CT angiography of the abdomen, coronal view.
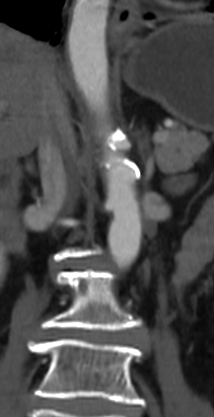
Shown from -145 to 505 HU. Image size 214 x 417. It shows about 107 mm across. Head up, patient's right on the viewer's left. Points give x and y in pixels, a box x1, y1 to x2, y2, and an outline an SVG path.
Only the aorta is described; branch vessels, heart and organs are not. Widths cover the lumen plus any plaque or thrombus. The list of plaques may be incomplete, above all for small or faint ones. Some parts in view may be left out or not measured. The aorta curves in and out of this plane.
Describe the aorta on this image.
Aorta from the descending thoracic part to the abdominal part: x1=63 y1=0 x2=107 y2=104
- finding: single lumen, without aneurysm or stenosis
- size: greatest width here about 20 mm
- non-calcified plaque or thrombus: outline M65 47L69 48L72 71L67 68Z; (x=72, y=6)
Abdominal aorta: x1=100 y1=154 x2=139 y2=263
- finding: single lumen, without aneurysm or stenosis
- size: cut off-center by this plane
- patent lumen: outline M116 162L128 167L134 178L130 186L139 215L138 247L128 263L116 261L109 240L114 212L106 205L109 198L108 167L109 165L114 167Z, near 280 HU
- non-calcified plaque or thrombus: outline M102 172L108 175L107 194L102 190L100 179Z; (x=111, y=217)
- wall calcification: (x=135, y=168)